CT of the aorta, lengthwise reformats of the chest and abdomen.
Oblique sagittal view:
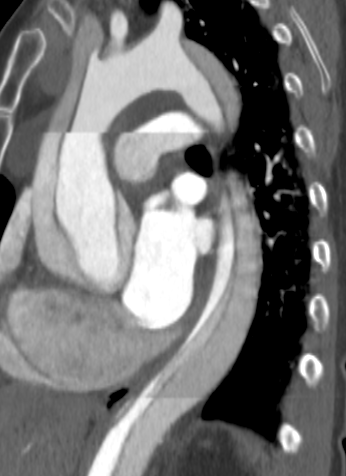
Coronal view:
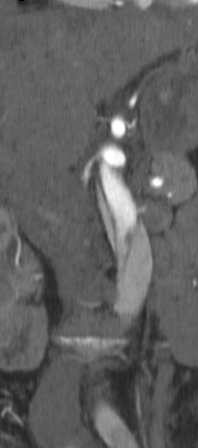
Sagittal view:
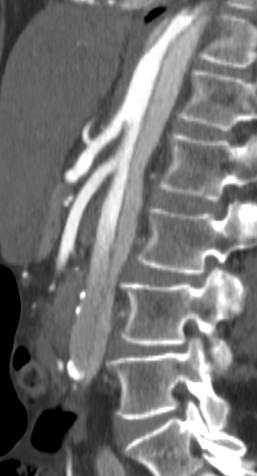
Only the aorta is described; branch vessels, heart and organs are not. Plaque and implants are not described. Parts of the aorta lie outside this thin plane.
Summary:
Contrast-enhanced, arterial phase. Taken as a whole, the scan shows an untreated aortic dissection.